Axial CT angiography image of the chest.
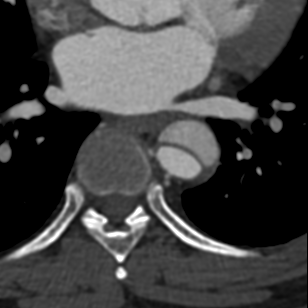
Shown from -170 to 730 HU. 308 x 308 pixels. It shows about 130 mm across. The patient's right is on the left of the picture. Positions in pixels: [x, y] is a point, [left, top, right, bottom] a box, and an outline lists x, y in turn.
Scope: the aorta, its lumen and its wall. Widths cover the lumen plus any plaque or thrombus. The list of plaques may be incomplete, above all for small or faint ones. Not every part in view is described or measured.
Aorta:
Descending thoracic aorta outline [177, 121, 198, 121, 214, 137, 217, 147, 214, 170, 197, 182, 188, 182, 169, 175, 155, 156, 161, 132]: dissection, measuring 27 by 25 mm. True lumen: [179, 164], along the right posterior wall, about 420 HU. False lumen: outline [177, 121, 198, 121, 207, 127, 217, 147, 217, 158, 212, 164, 205, 166, 201, 158, 197, 158, 183, 145, 159, 140, 161, 132], along the left anterior wall, near 310 HU. Non-calcified wall material: outline [210, 165, 215, 167, 206, 178, 192, 182, 202, 167], on the left posterior side.
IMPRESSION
Dissection of the descending thoracic aorta.